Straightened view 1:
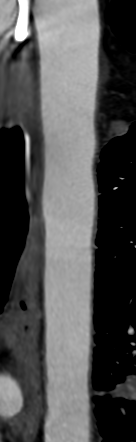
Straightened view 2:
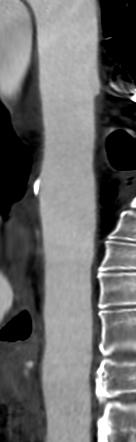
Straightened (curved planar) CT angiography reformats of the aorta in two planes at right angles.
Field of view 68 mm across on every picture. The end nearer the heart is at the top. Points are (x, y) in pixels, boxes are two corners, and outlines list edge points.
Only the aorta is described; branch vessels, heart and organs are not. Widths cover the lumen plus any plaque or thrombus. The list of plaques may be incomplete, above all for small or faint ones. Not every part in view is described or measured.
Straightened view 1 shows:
Aorta from the ascending part to the descending thoracic part (34, 0)-(99, 441): single lumen, without aneurysm or stenosis, up to about 30 mm wide on this picture.
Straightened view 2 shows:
Aorta from the ascending part to the descending thoracic part (28, 0)-(98, 441): not aneurysmal, dissected or narrowed, greatest width here about 30 mm. Wall calcification: (36, 187).
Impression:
No aneurysm, dissection or stenosis here. Atherosclerosis, with aortic wall calcification.